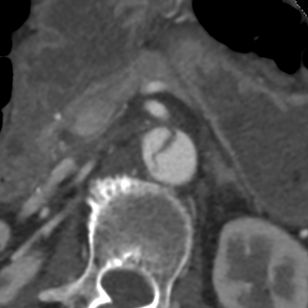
CT angiography of the aorta, axial slice.
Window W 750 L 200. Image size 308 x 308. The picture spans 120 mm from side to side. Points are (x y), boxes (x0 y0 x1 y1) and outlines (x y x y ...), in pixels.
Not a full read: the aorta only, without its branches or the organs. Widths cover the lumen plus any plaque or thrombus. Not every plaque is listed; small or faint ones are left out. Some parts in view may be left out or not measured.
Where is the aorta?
(144 126 194 182).
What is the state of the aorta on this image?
Dissection, with two lumens.
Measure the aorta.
23 x 20 mm.
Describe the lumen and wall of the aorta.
True lumen: outline (156 128 165 128 168 134 151 154 151 165 148 166 144 160 144 138), on the right anterior side. False lumen: outline (177 133 184 133 193 144 193 171 180 182 160 181 150 173 152 159 171 146), on the left posterior side, near 330 HU.